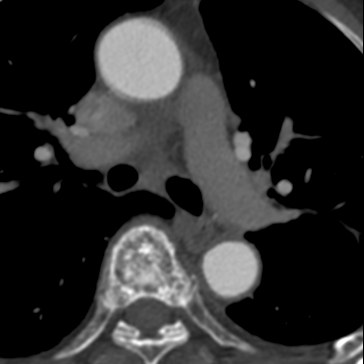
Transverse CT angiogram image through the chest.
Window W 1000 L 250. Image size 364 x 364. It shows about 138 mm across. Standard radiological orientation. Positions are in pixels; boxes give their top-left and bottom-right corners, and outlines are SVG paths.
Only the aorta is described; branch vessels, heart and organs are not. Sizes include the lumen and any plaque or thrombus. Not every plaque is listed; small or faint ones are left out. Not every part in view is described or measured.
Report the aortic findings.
[{"segment": "ascending aorta", "location": "x1=97 y1=19 x2=183 y2=101", "finding": "no aneurysm, dissection or stenosis", "size": "measuring 34 by 31 mm"},
{"segment": "descending aorta", "location": "x1=203 y1=238 x2=257 y2=297", "finding": "single lumen, without aneurysm or stenosis", "size": "measuring 22 by 21 mm"}]